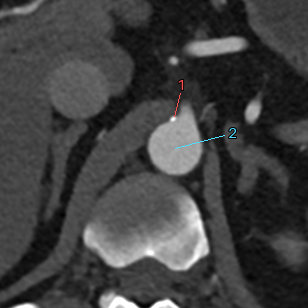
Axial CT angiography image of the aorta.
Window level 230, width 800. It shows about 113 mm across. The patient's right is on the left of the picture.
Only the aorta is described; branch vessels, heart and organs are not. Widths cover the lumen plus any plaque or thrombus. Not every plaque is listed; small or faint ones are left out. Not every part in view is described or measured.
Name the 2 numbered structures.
1. Wall calcification in the aorta.
2. Contrast-filled lumen of the aorta.
No aneurysm, dissection or stenosis here. Atherosclerosis, with aortic wall calcification.